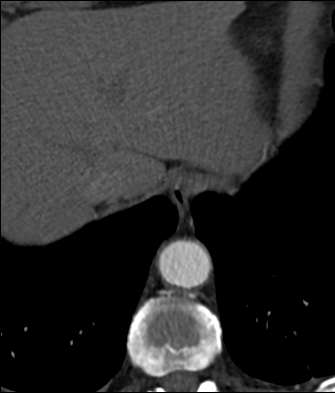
CT angiography of the aorta, axial slice.
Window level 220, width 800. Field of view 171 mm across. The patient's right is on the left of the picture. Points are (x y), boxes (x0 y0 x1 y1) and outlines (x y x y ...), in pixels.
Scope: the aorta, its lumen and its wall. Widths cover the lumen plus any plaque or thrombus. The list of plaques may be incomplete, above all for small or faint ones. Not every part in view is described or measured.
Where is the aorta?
Outline (178 241 192 242 198 245 209 261 205 279 196 285 177 285 168 281 162 274 161 254).
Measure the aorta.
Diameter about 25 mm.
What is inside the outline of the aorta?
Patent lumen: about 360 HU.
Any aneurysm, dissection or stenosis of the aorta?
No aneurysm, dissection or stenosis.